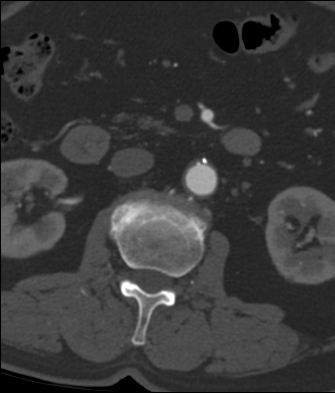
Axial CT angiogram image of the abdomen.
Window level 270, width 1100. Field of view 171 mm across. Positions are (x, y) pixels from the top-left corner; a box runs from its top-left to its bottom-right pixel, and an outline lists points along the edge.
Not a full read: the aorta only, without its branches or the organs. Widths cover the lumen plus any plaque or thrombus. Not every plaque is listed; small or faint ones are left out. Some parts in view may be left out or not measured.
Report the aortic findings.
Abdominal aorta outline (199, 160) (206, 160) (215, 173) (215, 185) (210, 193) (191, 193) (183, 183) (185, 170): single lumen, without aneurysm or stenosis, diameter about 18 mm. Calcified plaque: (204, 160), along the anterior wall.